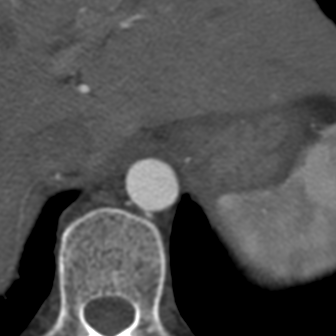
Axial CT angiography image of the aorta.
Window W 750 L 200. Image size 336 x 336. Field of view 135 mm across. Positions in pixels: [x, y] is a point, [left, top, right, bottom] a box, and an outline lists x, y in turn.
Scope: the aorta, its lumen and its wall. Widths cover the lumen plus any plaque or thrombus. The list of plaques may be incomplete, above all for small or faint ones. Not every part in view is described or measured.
Findings:
Aorta [127, 160, 177, 210]: no aneurysm, dissection or stenosis, 21 x 20 mm.
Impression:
No aneurysm, dissection or stenosis here.